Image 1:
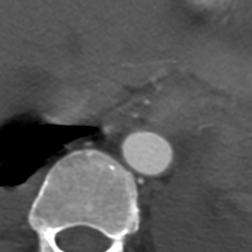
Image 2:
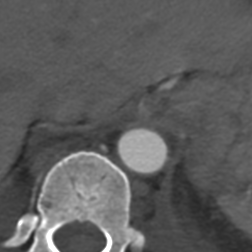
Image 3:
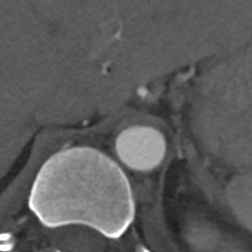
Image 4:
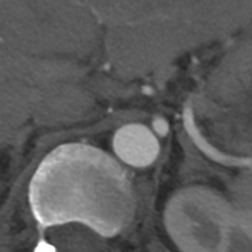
CT angiogram of the aorta, axial stack going downward.
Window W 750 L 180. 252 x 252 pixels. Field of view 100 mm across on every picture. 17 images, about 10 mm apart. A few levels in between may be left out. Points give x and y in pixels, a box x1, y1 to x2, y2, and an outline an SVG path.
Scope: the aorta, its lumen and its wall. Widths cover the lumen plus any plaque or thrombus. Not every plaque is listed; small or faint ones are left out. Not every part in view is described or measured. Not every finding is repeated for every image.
Image 4. Aorta x1=113 y1=125 x2=158 y2=165: no aneurysm, dissection or stenosis, measuring 18 by 16 mm.
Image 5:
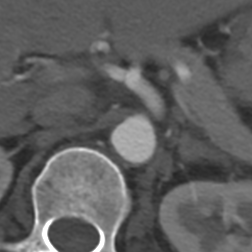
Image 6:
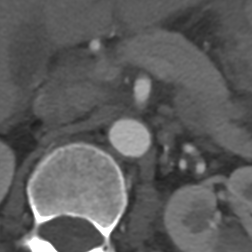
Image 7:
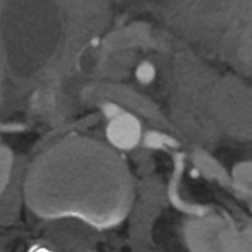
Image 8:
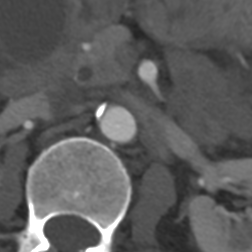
Image 6. Aorta x1=110 y1=120 x2=149 y2=155: no aneurysm, dissection or stenosis, 16 x 14 mm.
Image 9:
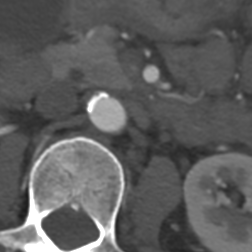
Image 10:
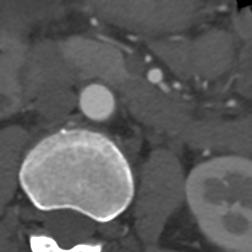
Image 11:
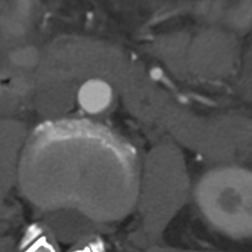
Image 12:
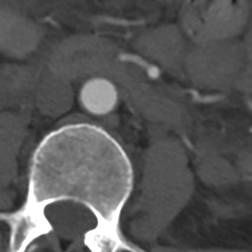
Image 12. Abdominal aorta x1=81 y1=80 x2=116 y2=112: not aneurysmal, dissected or narrowed, 14 x 13 mm.
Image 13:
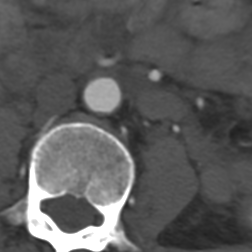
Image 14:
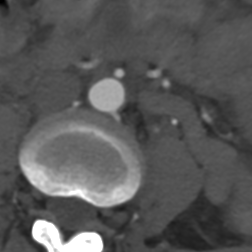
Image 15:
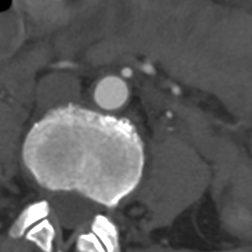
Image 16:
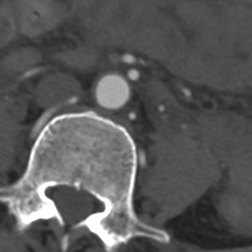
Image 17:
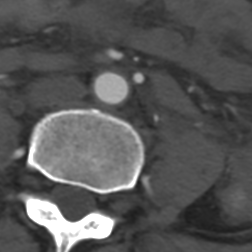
Image 14. Abdominal aorta x1=90 y1=80 x2=122 y2=111: no aneurysm, dissection or stenosis, measuring 14 by 13 mm.
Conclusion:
No aneurysm, dissection or stenosis on these images. Atherosclerosis, with aortic wall calcification.